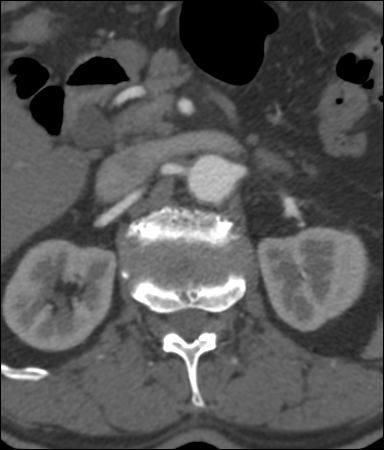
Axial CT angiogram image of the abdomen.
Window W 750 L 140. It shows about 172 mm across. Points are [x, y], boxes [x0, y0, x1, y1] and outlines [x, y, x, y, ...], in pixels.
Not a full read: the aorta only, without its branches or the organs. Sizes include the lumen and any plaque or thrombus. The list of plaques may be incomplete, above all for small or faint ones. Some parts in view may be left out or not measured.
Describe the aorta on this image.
Abdominal aorta outline [204, 156, 218, 156, 237, 166, 237, 179, 231, 190, 219, 200, 198, 198, 189, 186, 191, 168]: not aneurysmal, dissected or narrowed, 22 x 20 mm. Patent lumen: about 300 HU.